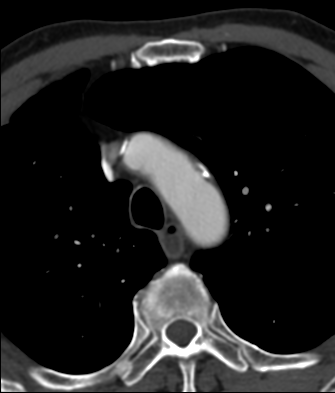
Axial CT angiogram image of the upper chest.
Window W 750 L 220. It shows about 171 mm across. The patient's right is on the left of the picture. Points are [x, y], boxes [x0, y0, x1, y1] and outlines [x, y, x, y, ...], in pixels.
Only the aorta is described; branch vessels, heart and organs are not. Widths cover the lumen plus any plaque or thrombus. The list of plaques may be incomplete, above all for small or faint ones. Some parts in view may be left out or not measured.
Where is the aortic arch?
Outline [137, 134, 148, 134, 165, 141, 182, 152, 193, 164, 201, 164, 207, 170, 209, 183, 218, 192, 226, 211, 226, 228, 218, 241, 209, 245, 197, 243, 187, 233, 181, 220, 151, 179, 139, 169, 131, 168, 124, 162, 119, 153, 119, 143].
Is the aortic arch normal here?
No aneurysm, dissection or stenosis.
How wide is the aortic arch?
Seen along its length, about 24 mm in width.
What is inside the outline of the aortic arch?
Patent lumen: near 360 HU. Calcified plaque: [123, 148]; [206, 174].